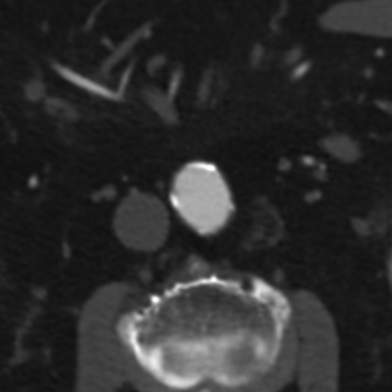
Transverse CT angiogram image through the abdomen.
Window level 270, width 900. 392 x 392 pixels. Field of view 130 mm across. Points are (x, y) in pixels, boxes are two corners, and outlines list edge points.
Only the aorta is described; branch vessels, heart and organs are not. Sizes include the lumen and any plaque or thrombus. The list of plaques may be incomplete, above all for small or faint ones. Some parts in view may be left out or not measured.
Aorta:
Abdominal aorta (172, 161)-(231, 233): no aneurysm, dissection or stenosis, about 19 mm wide, cut at a slant. Calcified plaque: (210, 167), on the left anterior side.
Conclusion:
No aneurysm, dissection or stenosis here. Atherosclerosis, with aortic wall calcification.